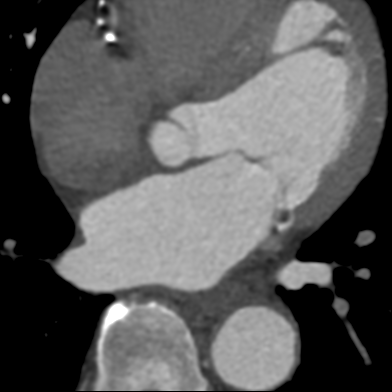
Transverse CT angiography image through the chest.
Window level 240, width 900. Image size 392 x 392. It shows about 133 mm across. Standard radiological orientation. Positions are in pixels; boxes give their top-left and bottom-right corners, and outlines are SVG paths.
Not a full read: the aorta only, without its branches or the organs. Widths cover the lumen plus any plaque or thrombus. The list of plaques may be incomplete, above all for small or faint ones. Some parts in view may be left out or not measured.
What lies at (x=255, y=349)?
Contrast-filled lumen of the descending aorta.
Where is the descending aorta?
x1=212 y1=307 x2=294 y2=389.
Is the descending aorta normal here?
Single lumen, without aneurysm or stenosis.
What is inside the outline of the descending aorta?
Contrast-filled lumen: near 370 HU.
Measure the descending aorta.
Partly outside the picture.